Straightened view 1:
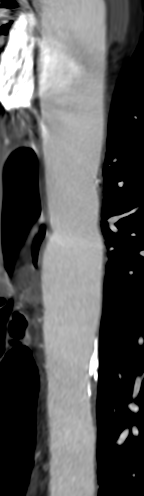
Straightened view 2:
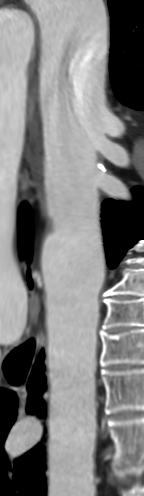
CT angiography: the aorta straightened along its center line, two perpendicular views.
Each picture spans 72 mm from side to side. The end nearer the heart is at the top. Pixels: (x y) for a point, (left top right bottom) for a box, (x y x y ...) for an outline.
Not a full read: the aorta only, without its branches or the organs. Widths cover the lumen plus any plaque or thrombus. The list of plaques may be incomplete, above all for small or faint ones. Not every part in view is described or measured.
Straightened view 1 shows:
[{"segment": "aorta from the ascending part to the descending thoracic part", "location": "outline (34 0 104 2 102 143 105 147 102 180 98 183 100 200 96 223 105 258 101 264 96 330 98 365 94 384 97 396 93 454 96 495 49 494 51 455 41 273 50 222 37 82 39 19)", "finding": "mildly dilated in the descending part", "size": "greatest width here about 34 mm", "non-calcified wall material": "(93 400)", "wall calcification": "(89 392); (95 364)"}]
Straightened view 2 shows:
[{"segment": "aorta from the ascending part to the descending thoracic part", "location": "outline (41 0 102 0 106 13 103 90 105 104 115 117 98 159 105 170 97 188 97 224 108 280 103 281 98 295 96 326 95 495 49 495 46 300 38 279 45 232 49 231 39 96 37 12)", "finding": "wider than usual in the descending part", "size": "up to about 34 mm wide on this picture", "wall calcification": "(100 166)"}]
IMPRESSION
Mild dilatation of the descending thoracic aorta. Atherosclerosis, with calcified and non-calcified wall material.